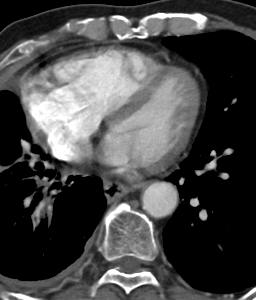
Axial CT angiography image of the chest.
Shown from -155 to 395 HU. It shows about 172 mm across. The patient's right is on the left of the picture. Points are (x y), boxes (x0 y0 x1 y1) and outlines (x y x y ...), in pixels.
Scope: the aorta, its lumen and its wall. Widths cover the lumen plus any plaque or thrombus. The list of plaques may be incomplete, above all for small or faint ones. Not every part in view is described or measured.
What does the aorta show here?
Descending aorta outline (156 182 169 183 176 192 176 203 174 207 169 213 162 216 151 215 143 206 143 195 145 190): not aneurysmal, dissected or narrowed, measuring 25 by 23 mm. Patent lumen: near 240 HU.